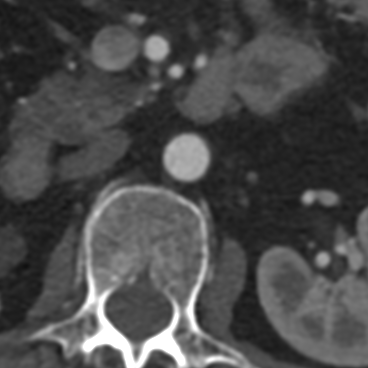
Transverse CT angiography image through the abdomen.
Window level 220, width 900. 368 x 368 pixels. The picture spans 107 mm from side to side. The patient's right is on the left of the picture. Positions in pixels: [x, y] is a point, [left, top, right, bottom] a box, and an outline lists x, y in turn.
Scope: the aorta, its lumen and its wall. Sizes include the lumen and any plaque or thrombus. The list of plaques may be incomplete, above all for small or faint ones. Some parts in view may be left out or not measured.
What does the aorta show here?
Abdominal aorta [164, 136, 209, 178]: not aneurysmal, dissected or narrowed, diameter about 13 mm.